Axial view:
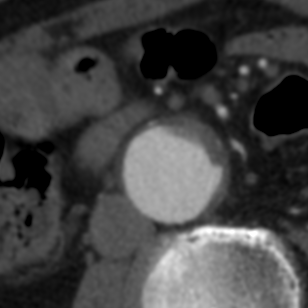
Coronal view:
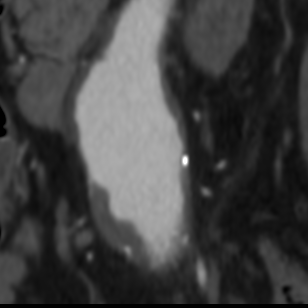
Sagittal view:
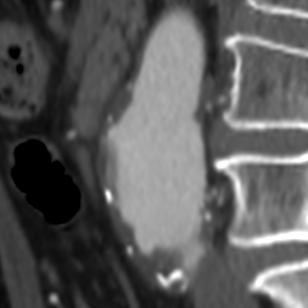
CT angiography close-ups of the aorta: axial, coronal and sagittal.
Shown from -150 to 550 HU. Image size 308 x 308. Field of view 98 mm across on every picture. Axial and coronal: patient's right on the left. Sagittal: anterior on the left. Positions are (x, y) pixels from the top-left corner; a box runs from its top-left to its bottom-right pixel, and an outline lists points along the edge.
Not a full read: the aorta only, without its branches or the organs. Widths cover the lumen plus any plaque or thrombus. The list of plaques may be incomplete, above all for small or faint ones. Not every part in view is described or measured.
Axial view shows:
[{"segment": "abdominal aorta", "location": "(123, 118)-(230, 225)", "finding": "aneurysm", "size": "about 34 mm across", "patent lumen": "outline (154, 127) (199, 143) (208, 161) (221, 168) (219, 182) (206, 206) (191, 219) (159, 221) (144, 214) (127, 193) (123, 176) (127, 150) (138, 135), about 310 HU", "non-calcified plaque or thrombus": "outline (165, 118) (199, 122) (225, 148) (230, 161) (230, 182) (217, 207) (206, 216) (201, 211) (220, 182) (222, 167) (209, 161) (199, 142) (159, 126) (159, 120), along the left anterior wall"}]
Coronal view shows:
[{"segment": "abdominal aorta", "location": "(106, 0)-(168, 57)", "finding": "single lumen, without aneurysm or stenosis", "size": "only partly in this plane"},
{"segment": "abdominal aorta", "location": "(70, 49)-(190, 258)", "finding": "aneurysmal dilatation", "size": "up to about 32 mm wide on this picture", "non-calcified plaque or thrombus": "(122, 232); (173, 108)", "calcified plaque": "(185, 160)"}]
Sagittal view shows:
[{"segment": "abdominal aorta", "location": "(137, 14)-(202, 87)", "finding": "no aneurysm, dissection or stenosis", "size": "up to about 18 mm wide on this picture"},
{"segment": "abdominal aorta", "location": "(97, 80)-(214, 285)", "finding": "aneurysmal", "size": "greatest width here about 33 mm", "patent lumen": "(159, 164)", "non-calcified plaque or thrombus": "(127, 235); (161, 263)", "calcified plaque": "(108, 194); (176, 274)"}]
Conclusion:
Aneurysm of the abdominal aorta. Calcified plaque and non-calcified plaque or thrombus.